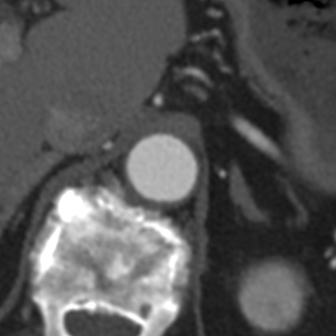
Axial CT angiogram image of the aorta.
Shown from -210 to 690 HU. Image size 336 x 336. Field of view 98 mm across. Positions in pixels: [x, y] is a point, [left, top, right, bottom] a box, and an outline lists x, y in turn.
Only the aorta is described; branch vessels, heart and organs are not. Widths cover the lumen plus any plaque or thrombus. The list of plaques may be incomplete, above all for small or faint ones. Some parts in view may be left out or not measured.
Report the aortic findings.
[{"segment": "aorta", "location": "[126, 132, 196, 205]", "finding": "single lumen, without aneurysm or stenosis", "size": "22 x 21 mm"}]